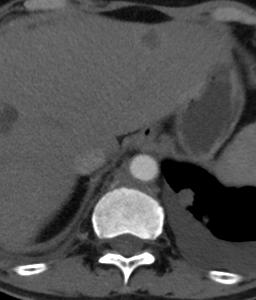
CT angiogram of the aorta, axial slice.
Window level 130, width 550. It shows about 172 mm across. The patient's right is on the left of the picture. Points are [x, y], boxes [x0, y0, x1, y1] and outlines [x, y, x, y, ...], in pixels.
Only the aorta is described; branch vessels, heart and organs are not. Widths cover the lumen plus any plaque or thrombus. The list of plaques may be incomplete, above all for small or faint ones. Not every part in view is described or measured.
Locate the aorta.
[131, 156, 155, 179].
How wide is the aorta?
About 17 mm across.
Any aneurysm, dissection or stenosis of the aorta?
No aneurysm, dissection or stenosis.
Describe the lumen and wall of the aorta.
Patent lumen: about 220 HU.